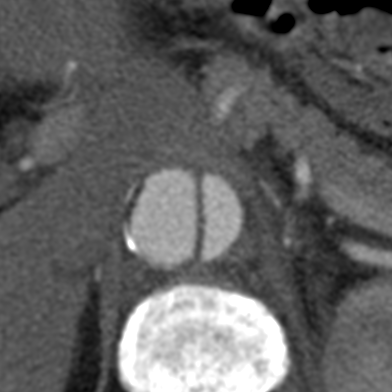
Axial CT angiography image of the aorta.
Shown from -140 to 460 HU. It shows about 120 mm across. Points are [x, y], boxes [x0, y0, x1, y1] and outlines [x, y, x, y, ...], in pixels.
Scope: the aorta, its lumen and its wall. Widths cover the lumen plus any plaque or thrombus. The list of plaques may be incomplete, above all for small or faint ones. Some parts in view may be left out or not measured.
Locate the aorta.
[120, 171, 240, 273].
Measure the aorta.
Measuring 37 by 32 mm.
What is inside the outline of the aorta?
True lumen: outline [205, 175, 217, 175, 231, 189, 240, 209, 238, 235, 209, 260, 202, 256, 206, 233, 202, 190], along the left wall. False lumen: outline [160, 171, 189, 173, 194, 180, 196, 200, 192, 255, 168, 266, 150, 260, 131, 235, 131, 216, 147, 185, 145, 180], along the right wall, about 240 HU. Non-calcified wall material: outline [196, 178, 202, 181, 205, 215, 201, 260, 215, 257, 220, 260, 196, 273, 169, 271, 172, 263, 181, 263, 193, 255], on the left posterior side, near 70 HU. Wall calcification: [131, 244], on the right side.
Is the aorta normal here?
Dissection, with two lumens.